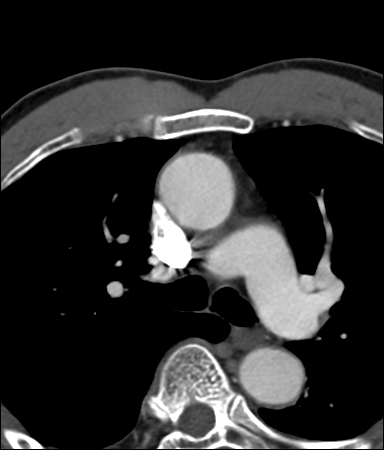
Transverse CT angiogram image through the chest.
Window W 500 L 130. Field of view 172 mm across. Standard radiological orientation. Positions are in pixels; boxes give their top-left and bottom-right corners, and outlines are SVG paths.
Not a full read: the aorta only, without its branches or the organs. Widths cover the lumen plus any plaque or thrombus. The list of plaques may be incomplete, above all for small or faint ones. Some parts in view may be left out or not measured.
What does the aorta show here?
Ascending aorta x1=162 y1=153 x2=231 y2=228: not aneurysmal, dissected or narrowed, diameter about 33 mm.
Descending aorta x1=240 y1=350 x2=300 y2=402: no aneurysm, dissection or stenosis, 28 x 24 mm.